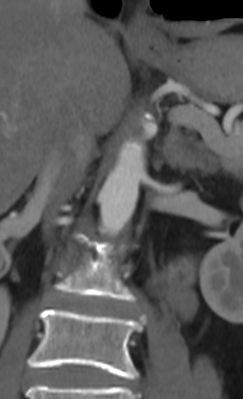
CT angiography of the abdomen, coronal view.
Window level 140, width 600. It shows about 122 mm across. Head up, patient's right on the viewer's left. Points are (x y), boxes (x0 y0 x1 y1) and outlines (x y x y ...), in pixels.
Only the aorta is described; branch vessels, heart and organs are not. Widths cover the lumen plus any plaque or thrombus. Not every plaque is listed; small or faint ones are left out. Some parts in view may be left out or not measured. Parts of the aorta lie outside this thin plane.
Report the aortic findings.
Abdominal aorta outline (129 140 139 142 143 148 142 175 136 185 133 207 127 223 119 233 108 233 101 221 105 182 114 166 121 142): not aneurysmal, dissected or narrowed, cut off-center by this plane.